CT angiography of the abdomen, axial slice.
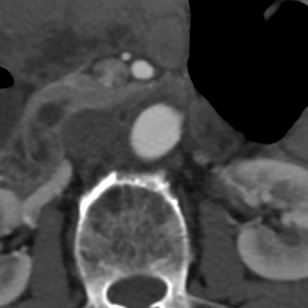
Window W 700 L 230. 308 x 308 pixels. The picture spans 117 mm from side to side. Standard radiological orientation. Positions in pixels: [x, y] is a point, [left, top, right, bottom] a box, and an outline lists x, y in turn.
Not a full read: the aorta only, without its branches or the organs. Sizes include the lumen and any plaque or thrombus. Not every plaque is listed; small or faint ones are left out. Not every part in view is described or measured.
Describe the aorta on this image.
Abdominal aorta [132, 106, 178, 156]: no aneurysm, dissection or stenosis, about 17 mm wide, cut at a slant. Patent lumen: about 340 HU.